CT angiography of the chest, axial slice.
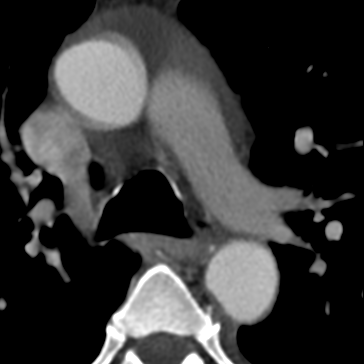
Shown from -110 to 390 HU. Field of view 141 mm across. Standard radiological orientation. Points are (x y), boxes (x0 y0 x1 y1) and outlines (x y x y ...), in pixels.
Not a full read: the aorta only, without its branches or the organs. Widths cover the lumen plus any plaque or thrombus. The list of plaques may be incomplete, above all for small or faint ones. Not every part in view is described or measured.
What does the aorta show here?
Ascending aorta (55 40 146 126): single lumen, without aneurysm or stenosis, about 34 mm across. Contrast-filled lumen: near 230 HU.
Descending thoracic aorta (206 242 276 321): single lumen, without aneurysm or stenosis, about 29 mm across. Contrast-filled lumen: about 240 HU.